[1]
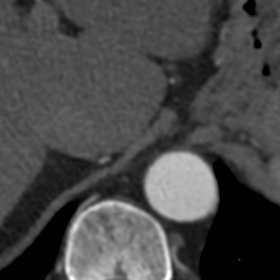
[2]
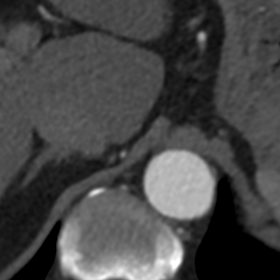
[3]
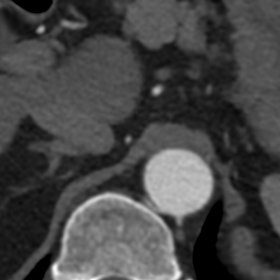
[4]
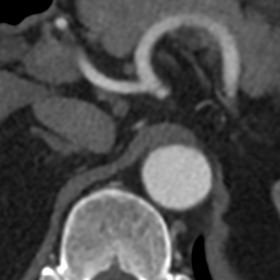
Axial CT angiography series of the aorta from top to bottom.
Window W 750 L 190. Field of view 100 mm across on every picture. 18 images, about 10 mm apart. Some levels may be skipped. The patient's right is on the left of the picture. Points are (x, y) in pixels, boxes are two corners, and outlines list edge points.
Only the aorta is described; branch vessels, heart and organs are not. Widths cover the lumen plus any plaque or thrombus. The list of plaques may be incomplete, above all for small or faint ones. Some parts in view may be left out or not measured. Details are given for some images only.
Image 2. Aorta (146, 151)-(212, 218): unremarkable, measuring 26 by 24 mm.
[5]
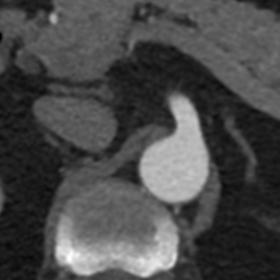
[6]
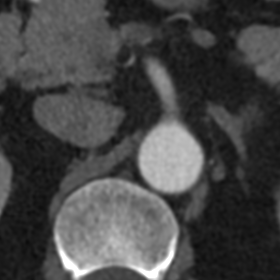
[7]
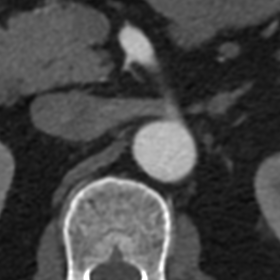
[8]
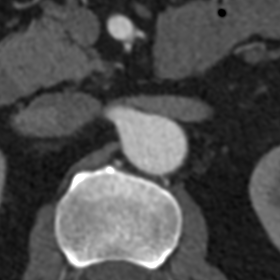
Image 5. Aorta (140, 127)-(207, 201): no aneurysm, dissection or stenosis, about 25 mm across.
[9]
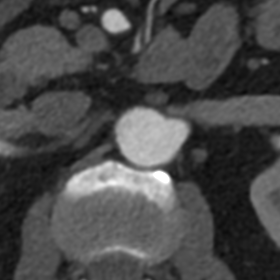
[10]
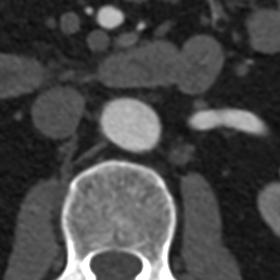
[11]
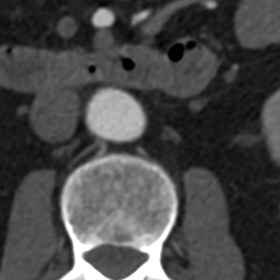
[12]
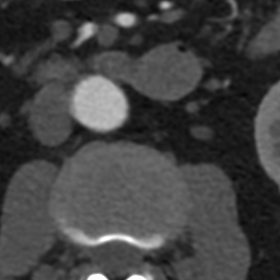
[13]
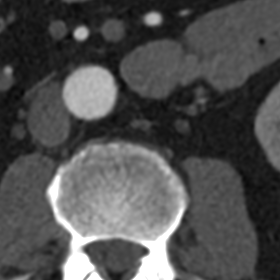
Image 12. Abdominal aorta (72, 76)-(126, 130): normal, measuring 21 by 18 mm.
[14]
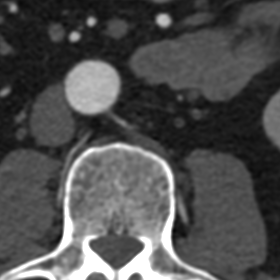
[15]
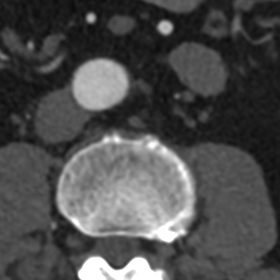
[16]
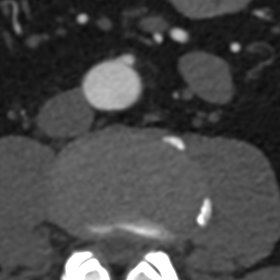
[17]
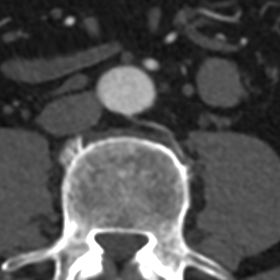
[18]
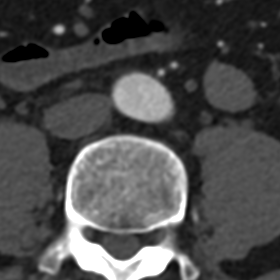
Image 14. Abdominal aorta (65, 61)-(118, 113): unremarkable, diameter about 19 mm.
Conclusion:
No aneurysm, dissection or stenosis on these images.